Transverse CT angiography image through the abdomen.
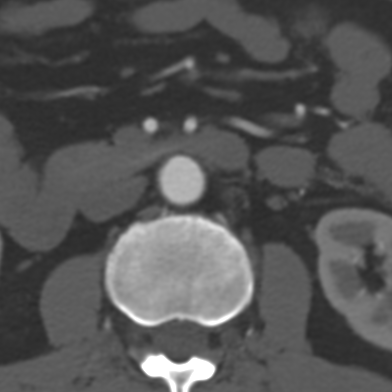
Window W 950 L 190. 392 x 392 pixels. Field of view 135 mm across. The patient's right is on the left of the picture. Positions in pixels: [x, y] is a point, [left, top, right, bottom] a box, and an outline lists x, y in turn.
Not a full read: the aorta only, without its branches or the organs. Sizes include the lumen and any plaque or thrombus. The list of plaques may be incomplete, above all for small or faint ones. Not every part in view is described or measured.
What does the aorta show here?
[{"segment": "abdominal aorta", "location": "[161, 156, 201, 202]", "finding": "no aneurysm, dissection or stenosis", "size": "measuring 16 by 14 mm", "lumen": "about 380 HU"}]